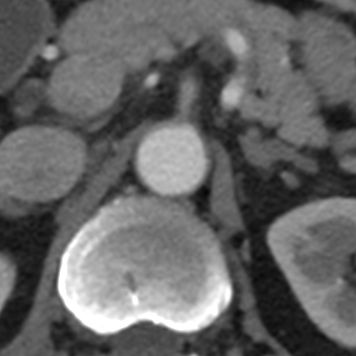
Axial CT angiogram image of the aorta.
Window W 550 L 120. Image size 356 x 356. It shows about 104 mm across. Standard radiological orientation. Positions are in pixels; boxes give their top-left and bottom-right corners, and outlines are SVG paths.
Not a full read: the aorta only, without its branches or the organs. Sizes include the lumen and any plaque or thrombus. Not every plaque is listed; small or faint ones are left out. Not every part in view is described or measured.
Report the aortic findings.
Aorta x1=139 y1=123 x2=203 y2=193: single lumen, without aneurysm or stenosis, diameter about 20 mm.